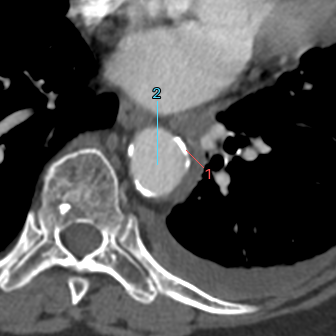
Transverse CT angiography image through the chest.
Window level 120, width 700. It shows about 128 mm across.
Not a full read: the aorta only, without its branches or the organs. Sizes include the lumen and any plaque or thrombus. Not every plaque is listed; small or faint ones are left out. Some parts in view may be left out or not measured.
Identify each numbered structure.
1. Wall calcification in the descending aorta.
2. Patent lumen of the descending aorta.
No aneurysm, dissection or stenosis here. Atherosclerosis, with calcified plaque.